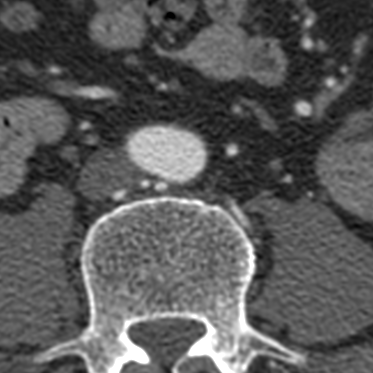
CT angiography of the abdomen, axial slice.
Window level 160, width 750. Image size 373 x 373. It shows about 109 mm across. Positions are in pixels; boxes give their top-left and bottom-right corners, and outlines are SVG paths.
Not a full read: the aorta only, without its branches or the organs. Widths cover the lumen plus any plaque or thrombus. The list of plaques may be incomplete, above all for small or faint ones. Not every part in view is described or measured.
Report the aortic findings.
Abdominal aorta outline M145 127L189 132L201 144L203 165L186 179H163L143 168L130 155L128 142Z: without aneurysm or stenosis, at or near the bifurcation, short axis about 15 mm.